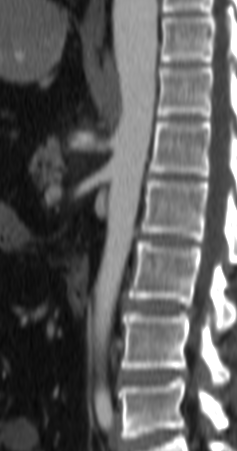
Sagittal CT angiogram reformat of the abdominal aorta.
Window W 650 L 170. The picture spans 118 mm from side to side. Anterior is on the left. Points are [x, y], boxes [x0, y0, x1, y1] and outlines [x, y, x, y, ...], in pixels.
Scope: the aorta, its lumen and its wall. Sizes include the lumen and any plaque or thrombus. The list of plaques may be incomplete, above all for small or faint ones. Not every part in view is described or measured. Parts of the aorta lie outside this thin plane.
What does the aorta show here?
Aorta from the descending thoracic part to the abdominal part outline [115, 0, 156, 0, 154, 97, 148, 149, 133, 218, 133, 232, 111, 304, 106, 332, 103, 337, 98, 337, 95, 325, 98, 299, 96, 289, 104, 263, 108, 238, 108, 199, 111, 190, 108, 167, 114, 154, 111, 141, 119, 127, 123, 110, 118, 61, 115, 54]: no aneurysm, dissection or stenosis, up to about 21 mm wide on this picture.